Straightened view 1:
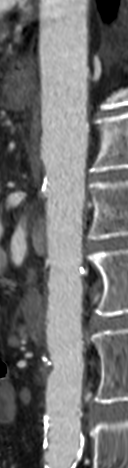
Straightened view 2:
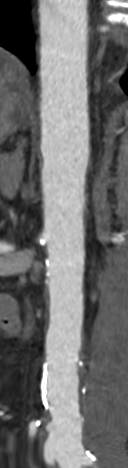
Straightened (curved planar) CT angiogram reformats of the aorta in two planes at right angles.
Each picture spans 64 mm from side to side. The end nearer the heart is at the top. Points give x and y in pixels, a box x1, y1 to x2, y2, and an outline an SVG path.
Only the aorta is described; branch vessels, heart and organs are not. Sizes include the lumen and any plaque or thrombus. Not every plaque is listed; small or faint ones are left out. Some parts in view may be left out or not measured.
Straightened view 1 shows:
[{"segment": "aorta from the descending thoracic part to the abdominal part", "location": "x1=40 y1=0 x2=87 y2=467", "finding": "not aneurysmal, dissected or narrowed", "size": "greatest width here about 23 mm", "non-calcified wall material": "outline M45 367H52L53 370L46 384L43 385L40 369Z; outline M83 368L87 370V377L84 379L87 384L86 388L81 387Z", "wall calcification": "(x=44, y=186); (x=45, y=359); (x=45, y=444); (x=80, y=452); (x=81, y=270)"}]
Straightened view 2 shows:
[{"segment": "aorta from the descending thoracic part to the abdominal part", "location": "x1=36 y1=0 x2=91 y2=467", "finding": "no aneurysm, dissection or stenosis", "size": "up to about 23 mm wide on this picture", "non-calcified wall material": "(x=47, y=298); (x=81, y=376)", "wall calcification": "(x=45, y=402); (x=83, y=390); (x=90, y=455)"}]
Impression:
No aneurysm, dissection or stenosis here. Atherosclerosis, with calcified plaque and non-calcified plaque or thrombus.